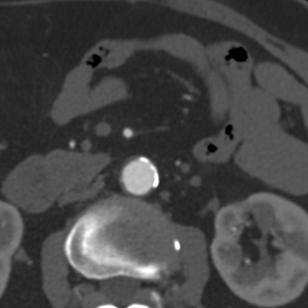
CT angiogram of the abdomen, axial slice.
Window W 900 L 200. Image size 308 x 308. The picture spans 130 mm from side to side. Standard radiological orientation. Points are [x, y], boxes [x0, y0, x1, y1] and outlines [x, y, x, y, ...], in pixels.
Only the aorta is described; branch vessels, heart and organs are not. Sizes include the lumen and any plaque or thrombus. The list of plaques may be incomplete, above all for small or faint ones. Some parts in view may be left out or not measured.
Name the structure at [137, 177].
Patent lumen of the abdominal aorta.
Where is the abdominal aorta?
[119, 155, 159, 194].
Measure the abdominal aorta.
Diameter about 17 mm.
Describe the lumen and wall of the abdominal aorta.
Patent lumen: [137, 177], near 410 HU. Calcified plaque: [143, 159], on the anterior side; [156, 182], on the left side.
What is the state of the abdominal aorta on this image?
Single lumen, without aneurysm or stenosis.